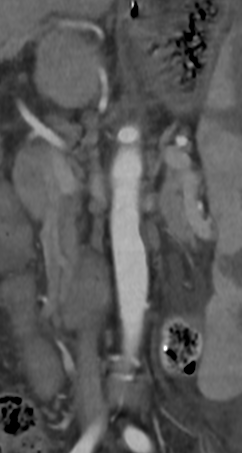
CT angiogram of the abdomen, coronal view.
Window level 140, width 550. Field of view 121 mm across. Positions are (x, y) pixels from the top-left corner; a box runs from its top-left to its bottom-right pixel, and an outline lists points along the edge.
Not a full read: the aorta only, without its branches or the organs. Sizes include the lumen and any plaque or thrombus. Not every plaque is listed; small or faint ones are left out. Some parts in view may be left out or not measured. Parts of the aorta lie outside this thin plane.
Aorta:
Abdominal aorta (112, 146)-(146, 352): no aneurysm, dissection or stenosis, cut off-center by this plane.
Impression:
No aneurysm, dissection or stenosis here.